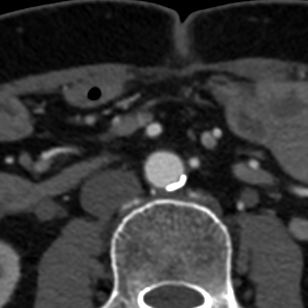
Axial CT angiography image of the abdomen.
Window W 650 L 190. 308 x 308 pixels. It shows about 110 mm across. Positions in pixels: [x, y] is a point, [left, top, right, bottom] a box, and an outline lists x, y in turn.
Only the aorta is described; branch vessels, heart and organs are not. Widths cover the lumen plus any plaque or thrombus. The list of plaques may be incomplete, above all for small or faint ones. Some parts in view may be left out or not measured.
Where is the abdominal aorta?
Outline [155, 154, 171, 154, 181, 164, 185, 171, 185, 183, 181, 187, 166, 189, 148, 177, 147, 164].
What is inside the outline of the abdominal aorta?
Patent lumen: near 300 HU. Calcified plaque: [174, 186], along the left posterior wall.
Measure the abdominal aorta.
About 12 mm wide, cut at a slant.
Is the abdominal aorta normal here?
Not aneurysmal, dissected or narrowed.